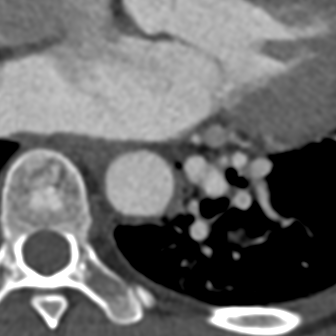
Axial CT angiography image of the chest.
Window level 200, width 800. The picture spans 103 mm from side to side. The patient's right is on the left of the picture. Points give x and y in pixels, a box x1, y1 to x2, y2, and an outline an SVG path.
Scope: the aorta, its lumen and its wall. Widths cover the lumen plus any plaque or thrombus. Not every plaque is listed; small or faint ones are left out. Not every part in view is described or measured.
FINDINGS
Descending aorta x1=106 y1=151 x2=173 y2=216: unremarkable, measuring 21 by 20 mm.
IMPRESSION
Normal aorta here.